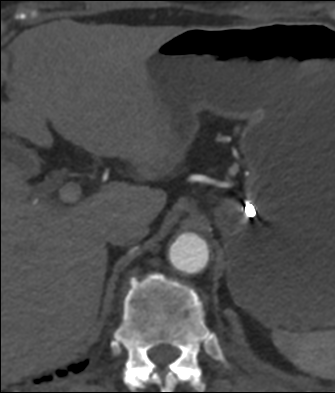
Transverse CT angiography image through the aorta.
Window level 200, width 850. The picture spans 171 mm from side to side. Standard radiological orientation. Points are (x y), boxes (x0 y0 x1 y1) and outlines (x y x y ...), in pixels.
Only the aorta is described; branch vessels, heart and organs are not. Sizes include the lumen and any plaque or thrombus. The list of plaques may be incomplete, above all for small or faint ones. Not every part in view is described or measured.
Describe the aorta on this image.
Aorta: (168 232 209 273)
- finding: no aneurysm, dissection or stenosis
- size: measuring 22 by 21 mm